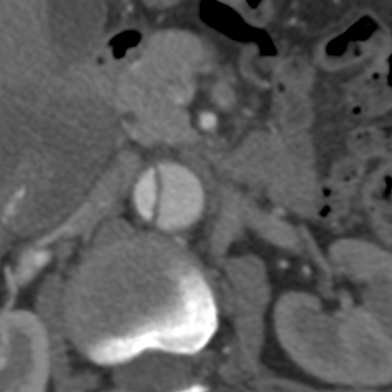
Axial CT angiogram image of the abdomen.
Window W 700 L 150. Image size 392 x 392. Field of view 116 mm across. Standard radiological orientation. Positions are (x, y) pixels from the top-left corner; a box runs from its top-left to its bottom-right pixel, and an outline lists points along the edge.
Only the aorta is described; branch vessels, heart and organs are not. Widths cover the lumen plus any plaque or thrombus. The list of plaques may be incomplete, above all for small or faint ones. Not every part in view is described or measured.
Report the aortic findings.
[{"segment": "abdominal aorta", "location": "outline (158, 166) (186, 168) (200, 185) (200, 212) (188, 224) (160, 226) (137, 210) (135, 186) (147, 170)", "finding": "dissected, with a true and a false lumen", "size": "20 x 18 mm", "true lumen": "(145, 193), along the right wall, about 280 HU", "false lumen": "outline (161, 166) (185, 168) (200, 185) (200, 211) (183, 226) (157, 223) (164, 190), on the left side, about 230 HU"}]